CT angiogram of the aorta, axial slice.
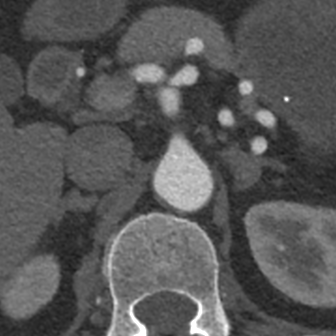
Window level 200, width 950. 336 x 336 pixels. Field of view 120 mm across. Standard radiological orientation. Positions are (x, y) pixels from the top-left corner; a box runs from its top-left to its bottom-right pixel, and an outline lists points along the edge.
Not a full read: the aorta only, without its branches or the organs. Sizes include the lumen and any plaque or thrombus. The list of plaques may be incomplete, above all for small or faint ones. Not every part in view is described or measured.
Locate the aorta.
(155, 145)-(212, 212).
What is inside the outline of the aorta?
Contrast-filled lumen: about 410 HU.
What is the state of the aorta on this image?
Single lumen, without aneurysm or stenosis.
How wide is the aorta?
24 x 20 mm.